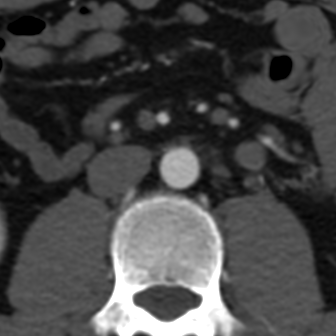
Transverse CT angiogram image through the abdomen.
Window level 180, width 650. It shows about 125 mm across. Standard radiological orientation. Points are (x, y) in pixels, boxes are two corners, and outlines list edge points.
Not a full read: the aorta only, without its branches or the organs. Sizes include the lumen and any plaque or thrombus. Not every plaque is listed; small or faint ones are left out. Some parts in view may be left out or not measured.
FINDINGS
Abdominal aorta outline (170, 149) (187, 149) (197, 160) (197, 175) (186, 186) (171, 186) (162, 175) (162, 159): normal, about 14 mm across.
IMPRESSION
Normal aorta here.